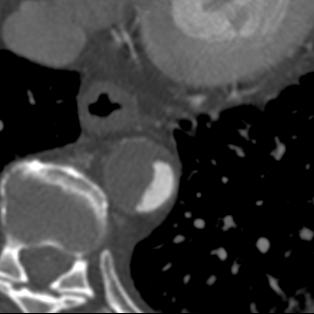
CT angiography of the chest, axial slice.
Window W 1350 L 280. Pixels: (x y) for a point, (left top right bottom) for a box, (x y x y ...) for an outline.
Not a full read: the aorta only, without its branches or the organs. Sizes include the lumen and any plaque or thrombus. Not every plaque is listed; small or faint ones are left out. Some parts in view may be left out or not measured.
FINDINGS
Descending thoracic aorta (107 146 173 212): non-enhancing thickening of the wall that narrows the lumen. Patent lumen: outline (156 162 170 167 173 188 156 207 139 210 155 177), along the left posterior wall, 25% of the cross-section, about 600 HU. Wall thickening: outline (131 146 149 146 164 157 163 161 152 165 154 177 135 212 121 207 107 189 111 161), along the right anterior wall, about 40 HU.
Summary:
Non-enhancing wall thickening of the descending thoracic aorta.